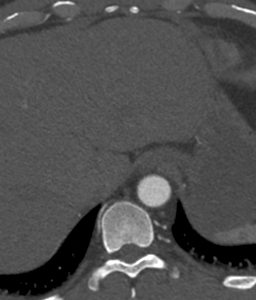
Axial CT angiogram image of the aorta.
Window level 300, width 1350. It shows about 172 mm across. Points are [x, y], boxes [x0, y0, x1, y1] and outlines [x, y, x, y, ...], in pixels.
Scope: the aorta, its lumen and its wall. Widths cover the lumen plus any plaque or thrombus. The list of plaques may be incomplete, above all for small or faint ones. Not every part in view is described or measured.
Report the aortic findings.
Aorta outline [149, 175, 162, 177, 167, 181, 170, 187, 169, 197, 158, 206, 146, 205, 138, 196, 139, 182]: normal, diameter about 22 mm.